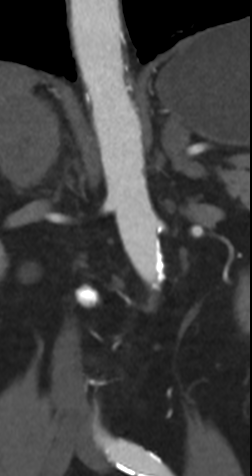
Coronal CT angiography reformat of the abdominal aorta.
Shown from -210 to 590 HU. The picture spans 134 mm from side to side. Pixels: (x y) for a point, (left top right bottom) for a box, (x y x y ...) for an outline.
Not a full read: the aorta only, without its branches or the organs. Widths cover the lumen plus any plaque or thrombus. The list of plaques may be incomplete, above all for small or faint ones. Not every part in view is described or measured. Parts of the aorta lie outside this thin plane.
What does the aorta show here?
Aorta from the descending thoracic part to the abdominal part outline (72 0 116 0 129 68 130 104 141 131 140 172 150 210 160 223 155 238 163 277 157 289 152 289 152 281 144 278 132 261 117 211 107 203 108 178 77 52): not aneurysmal, dissected or narrowed, up to about 25 mm wide on this picture. Non-calcified wall material: (123 49); (128 83); (129 92). Calcified plaque: (159 229); (160 264).